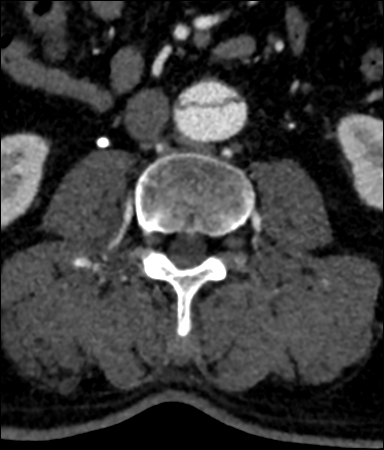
CT angiography of the abdomen, axial slice.
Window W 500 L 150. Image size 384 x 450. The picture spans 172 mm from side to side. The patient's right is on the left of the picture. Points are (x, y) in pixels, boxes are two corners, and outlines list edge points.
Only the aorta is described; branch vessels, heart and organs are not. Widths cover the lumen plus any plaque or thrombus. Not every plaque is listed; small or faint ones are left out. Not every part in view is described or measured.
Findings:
Abdominal aorta outline (202, 83) (217, 83) (225, 87) (245, 107) (242, 125) (227, 137) (197, 140) (186, 135) (179, 127) (176, 119) (176, 99): dissection, measuring 32 by 26 mm. True lumen: (208, 93), on the anterior side, near 290 HU. False lumen: outline (231, 102) (245, 107) (245, 117) (242, 125) (227, 137) (201, 140) (186, 135) (180, 129) (176, 110) (183, 111) (187, 107) (222, 108), on the posterior side, near 300 HU.
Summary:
Dissection of the abdominal aorta.